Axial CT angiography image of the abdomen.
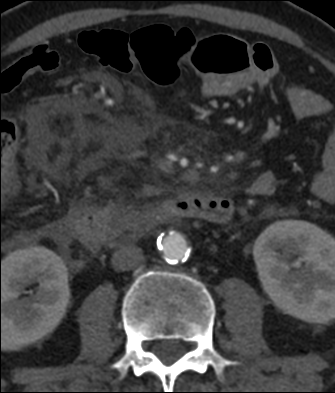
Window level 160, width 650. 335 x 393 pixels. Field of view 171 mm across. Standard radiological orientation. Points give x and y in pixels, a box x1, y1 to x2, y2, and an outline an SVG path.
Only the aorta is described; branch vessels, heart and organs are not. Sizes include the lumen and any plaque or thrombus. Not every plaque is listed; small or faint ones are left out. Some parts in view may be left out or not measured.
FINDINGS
Abdominal aorta outline M176 232H181L188 238L189 256L184 262L169 264L159 251V241L167 234Z: no aneurysm, dissection or stenosis, diameter about 16 mm. Patent lumen: outline M177 234L184 240L187 250L180 259L166 257L165 240L167 237L172 238Z. Calcified plaque: (x=159, y=246), on the right side; (x=173, y=262), along the posterior wall; (x=187, y=254), along the left posterior wall.
Impression:
No aneurysm, dissection or stenosis here. Atherosclerosis, with aortic wall calcification.